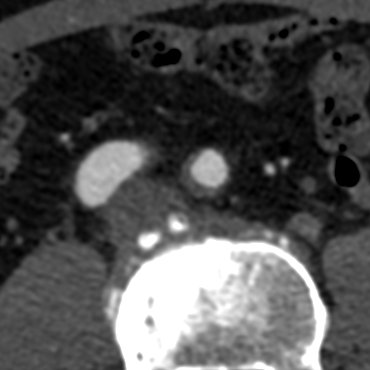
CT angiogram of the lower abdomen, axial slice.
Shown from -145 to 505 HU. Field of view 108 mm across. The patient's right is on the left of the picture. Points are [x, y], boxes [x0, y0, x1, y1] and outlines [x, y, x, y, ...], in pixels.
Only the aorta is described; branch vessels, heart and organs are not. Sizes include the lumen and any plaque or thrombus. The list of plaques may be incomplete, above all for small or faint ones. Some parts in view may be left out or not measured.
FINDINGS
Left iliac artery [205, 172]: no dissection or stenosis seen.
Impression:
No dissection or stenosis here. Non-calcified plaque or thrombus.